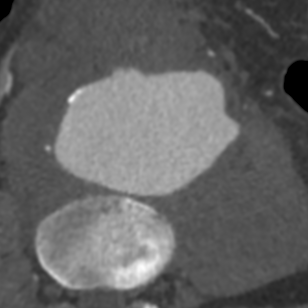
Transverse CT angiogram image through the abdomen.
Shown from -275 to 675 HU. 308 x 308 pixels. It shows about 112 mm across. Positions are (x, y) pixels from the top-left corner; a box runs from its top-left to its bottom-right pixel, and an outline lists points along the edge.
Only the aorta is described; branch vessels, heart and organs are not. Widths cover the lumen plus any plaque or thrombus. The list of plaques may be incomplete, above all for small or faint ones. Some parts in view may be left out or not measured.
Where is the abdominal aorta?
(46, 48)-(248, 208).
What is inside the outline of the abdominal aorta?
Lumen: outline (118, 69) (135, 69) (146, 76) (166, 72) (204, 72) (212, 76) (224, 94) (224, 114) (238, 126) (236, 136) (203, 171) (181, 187) (162, 195) (127, 193) (74, 175) (55, 154) (60, 125) (68, 124) (72, 115) (79, 112) (77, 107) (86, 97) (91, 83) (109, 78). Non-calcified wall material: outline (53, 156) (69, 172) (68, 178) (53, 169), on the right posterior side; (97, 68), along the right anterior wall; outline (84, 181) (110, 188) (114, 193) (105, 195) (84, 187), on the right posterior side.
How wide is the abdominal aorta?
75 x 58 mm.
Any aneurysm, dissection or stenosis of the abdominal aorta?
Aneurysm.